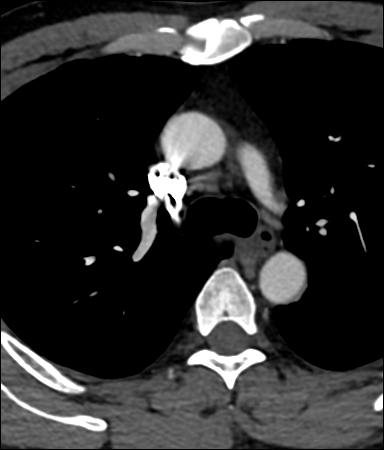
Axial CT angiogram image of the chest.
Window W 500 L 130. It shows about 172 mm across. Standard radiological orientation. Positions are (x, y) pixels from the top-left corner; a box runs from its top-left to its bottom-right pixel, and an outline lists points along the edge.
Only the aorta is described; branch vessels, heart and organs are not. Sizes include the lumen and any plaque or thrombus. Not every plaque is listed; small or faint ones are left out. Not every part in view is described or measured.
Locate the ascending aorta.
(164, 113)-(225, 168).
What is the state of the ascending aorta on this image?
Unremarkable.
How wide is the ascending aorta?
Short axis about 25 mm (oblique cut).
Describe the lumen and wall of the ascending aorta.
Contrast-filled lumen: near 240 HU.
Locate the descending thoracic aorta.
(260, 252)-(306, 302).
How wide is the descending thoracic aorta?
Measuring 23 by 21 mm.
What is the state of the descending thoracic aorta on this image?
Not aneurysmal, dissected or narrowed.
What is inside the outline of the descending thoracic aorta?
Contrast-filled lumen: near 210 HU.